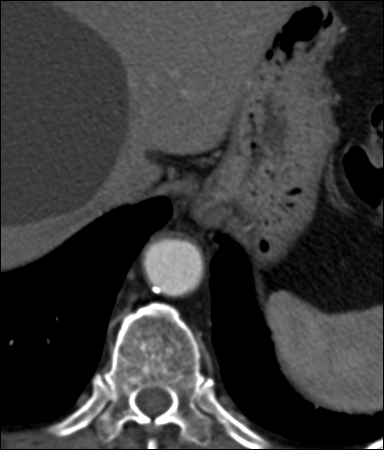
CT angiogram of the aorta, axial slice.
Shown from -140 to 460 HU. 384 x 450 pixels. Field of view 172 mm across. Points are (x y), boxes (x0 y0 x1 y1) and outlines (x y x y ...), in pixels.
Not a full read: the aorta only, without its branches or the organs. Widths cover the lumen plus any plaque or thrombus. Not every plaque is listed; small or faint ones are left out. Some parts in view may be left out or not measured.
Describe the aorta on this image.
Aorta: outline (162 242 188 243 198 253 200 272 197 281 182 293 152 289 152 280 147 272 147 252)
- finding: single lumen, without aneurysm or stenosis
- size: diameter about 24 mm
- lumen: about 260 HU
- wall calcification: (156 290), on the right posterior side